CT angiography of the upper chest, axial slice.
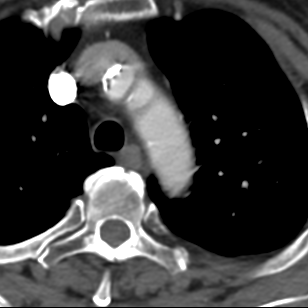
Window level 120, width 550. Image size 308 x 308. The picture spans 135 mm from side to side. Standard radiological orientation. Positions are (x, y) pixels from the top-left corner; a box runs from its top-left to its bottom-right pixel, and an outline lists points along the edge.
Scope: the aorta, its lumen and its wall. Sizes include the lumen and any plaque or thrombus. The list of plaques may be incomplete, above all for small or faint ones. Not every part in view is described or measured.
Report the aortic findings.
[{"segment": "aortic arch", "location": "(133, 88)-(189, 183)", "finding": "no aneurysm, dissection or stenosis", "size": "cut lengthwise, about 18 mm wide"}]